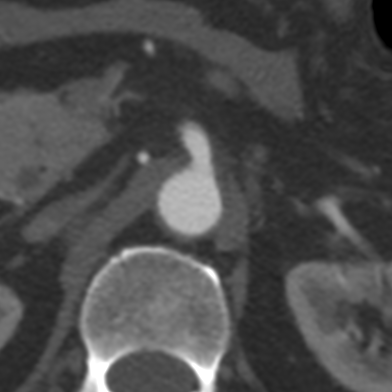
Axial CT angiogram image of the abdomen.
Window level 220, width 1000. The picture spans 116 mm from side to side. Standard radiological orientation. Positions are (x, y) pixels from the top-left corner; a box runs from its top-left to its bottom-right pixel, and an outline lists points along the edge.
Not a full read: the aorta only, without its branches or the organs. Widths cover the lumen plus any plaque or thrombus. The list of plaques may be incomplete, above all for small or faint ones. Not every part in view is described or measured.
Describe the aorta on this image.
Abdominal aorta outline (188, 167) (207, 167) (212, 171) (221, 199) (217, 221) (200, 234) (182, 234) (173, 229) (159, 211) (163, 183): single lumen, without aneurysm or stenosis, diameter about 20 mm. Contrast-filled lumen: near 430 HU.